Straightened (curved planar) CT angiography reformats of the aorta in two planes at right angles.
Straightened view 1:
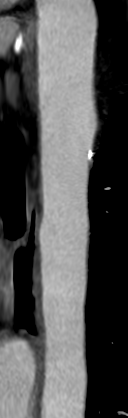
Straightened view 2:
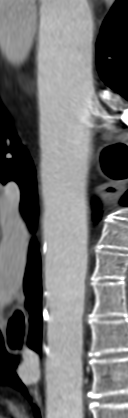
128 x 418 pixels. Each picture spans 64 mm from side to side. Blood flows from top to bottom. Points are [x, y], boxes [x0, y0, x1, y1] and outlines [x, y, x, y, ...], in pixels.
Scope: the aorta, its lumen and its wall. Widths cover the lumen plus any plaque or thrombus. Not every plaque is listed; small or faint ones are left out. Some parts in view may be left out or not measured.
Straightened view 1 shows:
Aorta from the ascending part to the descending thoracic part: outline [37, 0, 90, 0, 95, 21, 90, 81, 95, 127, 91, 139, 93, 153, 86, 163, 84, 192, 87, 227, 81, 334, 82, 417, 43, 417, 42, 412, 47, 334, 44, 314, 40, 312, 43, 282, 40, 231, 44, 199]
- finding: not aneurysmal, dissected or narrowed
- size: up to about 28 mm wide on this picture
- wall calcification: [90, 154]
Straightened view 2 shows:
Aorta from the ascending part to the descending thoracic part: outline [41, 0, 85, 0, 92, 22, 90, 77, 97, 109, 88, 135, 83, 183, 87, 234, 83, 283, 87, 305, 81, 314, 82, 417, 47, 417, 48, 382, 43, 347, 49, 340, 48, 322, 43, 319, 45, 203, 38, 73]
- finding: not aneurysmal, dissected or narrowed
- size: up to about 28 mm wide on this picture
- wall calcification: [45, 247]; [45, 315]; [47, 350]
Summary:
No aneurysm, dissection or stenosis here. Atherosclerosis, with aortic wall calcification.